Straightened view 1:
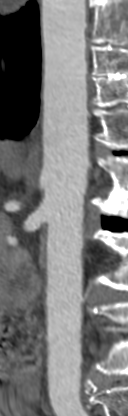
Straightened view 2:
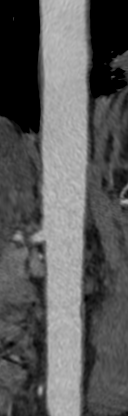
Straightened (curved planar) CT angiogram reformats of the aorta in two planes at right angles.
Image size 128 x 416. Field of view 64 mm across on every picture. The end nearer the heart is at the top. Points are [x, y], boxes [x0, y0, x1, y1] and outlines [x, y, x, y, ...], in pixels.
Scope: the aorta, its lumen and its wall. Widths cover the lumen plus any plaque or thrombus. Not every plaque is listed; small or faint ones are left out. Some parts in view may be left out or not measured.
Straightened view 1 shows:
Aorta from the descending thoracic part to the abdominal part [39, 0, 89, 415]: single lumen, without aneurysm or stenosis, up to about 23 mm wide on this picture.
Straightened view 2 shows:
Aorta from the descending thoracic part to the abdominal part [41, 0, 89, 415]: single lumen, without aneurysm or stenosis, up to about 23 mm wide on this picture.
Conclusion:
No aneurysm, dissection or stenosis here.